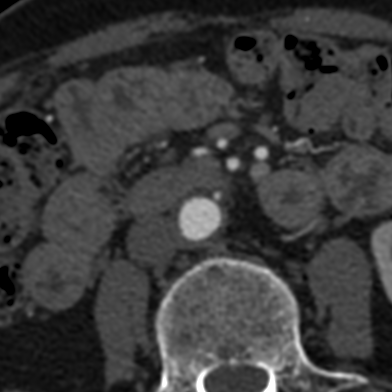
CT angiography of the abdomen, axial slice.
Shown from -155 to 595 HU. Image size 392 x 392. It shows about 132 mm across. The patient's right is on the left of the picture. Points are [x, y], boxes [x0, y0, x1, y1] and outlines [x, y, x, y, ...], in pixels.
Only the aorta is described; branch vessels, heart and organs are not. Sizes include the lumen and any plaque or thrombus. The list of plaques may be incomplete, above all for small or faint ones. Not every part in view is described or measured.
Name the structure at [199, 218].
Lumen of the abdominal aorta.
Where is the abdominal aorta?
Outline [193, 197, 209, 199, 220, 210, 220, 223, 203, 238, 187, 238, 179, 226, 181, 207].
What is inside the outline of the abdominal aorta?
Lumen: near 360 HU.
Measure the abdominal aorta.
About 14 mm across.
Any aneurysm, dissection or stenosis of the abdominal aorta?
No aneurysm, dissection or stenosis.